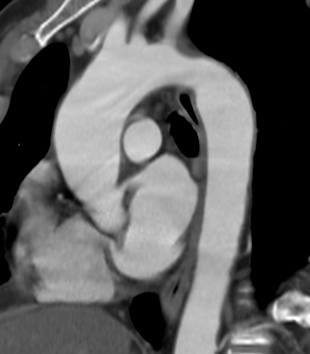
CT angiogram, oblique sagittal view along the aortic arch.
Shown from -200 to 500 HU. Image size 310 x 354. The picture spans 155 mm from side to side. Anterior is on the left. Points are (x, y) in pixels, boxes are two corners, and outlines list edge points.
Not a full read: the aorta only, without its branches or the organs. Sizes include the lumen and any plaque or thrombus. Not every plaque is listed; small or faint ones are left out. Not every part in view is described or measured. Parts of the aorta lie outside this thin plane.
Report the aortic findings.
Aorta from the ascending part to the descending thoracic part outline (164, 43) (182, 57) (225, 70) (250, 108) (242, 216) (225, 272) (213, 353) (175, 353) (196, 288) (209, 185) (208, 133) (195, 88) (164, 81) (140, 96) (121, 124) (117, 173) (82, 191) (81, 180) (67, 179) (61, 170) (53, 133) (65, 99) (104, 47): single lumen, without aneurysm or stenosis, up to about 32 mm wide on this picture.